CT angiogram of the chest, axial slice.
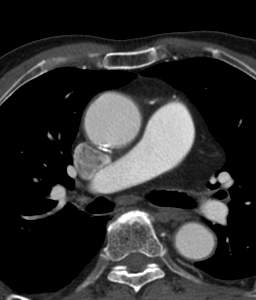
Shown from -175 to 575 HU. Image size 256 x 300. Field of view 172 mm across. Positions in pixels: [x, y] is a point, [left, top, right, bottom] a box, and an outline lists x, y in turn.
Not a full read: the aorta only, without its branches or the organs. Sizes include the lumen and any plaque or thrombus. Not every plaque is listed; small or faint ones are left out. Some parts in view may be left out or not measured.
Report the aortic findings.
Proximal ascending aorta: [85, 92, 140, 150]
- finding: borderline calibre; not dissected or narrowed
- size: 39 x 37 mm
- calcified plaque: [104, 149], along the posterior wall
Descending thoracic aorta: [176, 223, 213, 258]
- finding: single lumen, without aneurysm or stenosis
- size: 26 x 24 mm
- contrast-filled lumen: near 320 HU